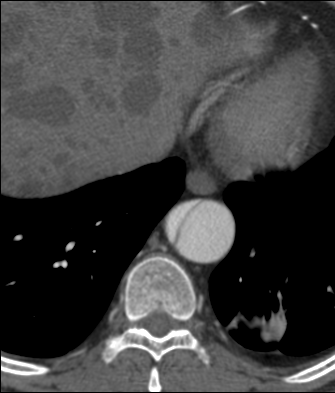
Transverse CT angiography image through the chest.
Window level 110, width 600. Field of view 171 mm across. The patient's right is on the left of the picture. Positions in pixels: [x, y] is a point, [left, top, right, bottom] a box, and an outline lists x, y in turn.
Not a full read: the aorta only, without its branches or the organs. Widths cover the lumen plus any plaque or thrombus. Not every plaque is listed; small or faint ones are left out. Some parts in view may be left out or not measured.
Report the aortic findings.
Descending thoracic aorta: [168, 202, 232, 261]
- finding: dissection, with two lumens
- size: 34 x 31 mm
- true lumen: outline [189, 202, 193, 204, 181, 219, 175, 237, 171, 241, 168, 235, 169, 215, 178, 206], along the right anterior wall, about 250 HU
- false lumen: [207, 233], about 220 HU